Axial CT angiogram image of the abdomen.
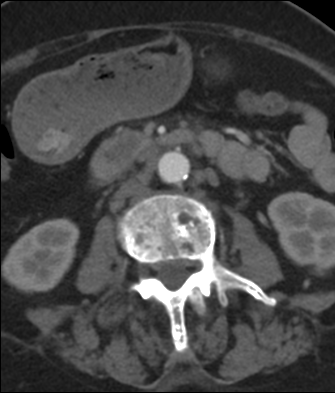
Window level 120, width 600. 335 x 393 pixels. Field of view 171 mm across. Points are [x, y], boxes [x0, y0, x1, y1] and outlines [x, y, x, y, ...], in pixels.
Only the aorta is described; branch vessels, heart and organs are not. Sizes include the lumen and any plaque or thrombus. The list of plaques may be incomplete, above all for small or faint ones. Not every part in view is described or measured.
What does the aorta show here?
Abdominal aorta [160, 153, 188, 181]: single lumen, without aneurysm or stenosis, diameter about 15 mm.